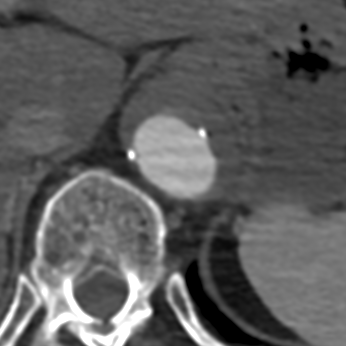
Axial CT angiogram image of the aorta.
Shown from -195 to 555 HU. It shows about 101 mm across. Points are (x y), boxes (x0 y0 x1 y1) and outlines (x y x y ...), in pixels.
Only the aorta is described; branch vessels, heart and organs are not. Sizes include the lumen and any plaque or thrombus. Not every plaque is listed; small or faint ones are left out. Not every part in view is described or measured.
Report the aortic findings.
Aorta outline (155 81 170 81 209 95 226 116 242 148 242 170 222 195 174 195 154 184 139 166 121 158 119 119 131 98): non-enhancing thickening of the wall, short axis about 30 mm (oblique cut). Contrast-filled lumen: outline (156 116 175 118 192 130 195 141 206 141 215 167 205 191 174 195 142 172 132 150 135 133), on the right posterior side, taking 45% of the vessel's area. Wall thickening: (172 101), on the anterior side. Wall calcification: (202 133), along the left anterior wall.